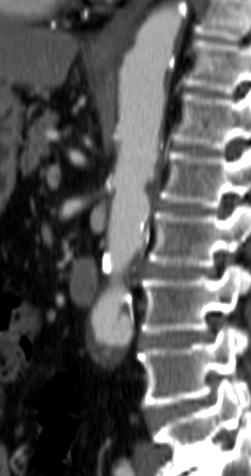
Sagittal CT angiography reformat of the abdominal aorta.
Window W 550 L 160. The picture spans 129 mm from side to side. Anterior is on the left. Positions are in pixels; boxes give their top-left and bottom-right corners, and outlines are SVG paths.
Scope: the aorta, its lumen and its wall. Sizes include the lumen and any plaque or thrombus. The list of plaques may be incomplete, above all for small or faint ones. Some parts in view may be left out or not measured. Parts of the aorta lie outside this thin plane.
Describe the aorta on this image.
Aorta from the descending thoracic part to the abdominal part outline M164 0L190 4L180 20L173 68L163 73L157 134L162 144L155 159L159 189L152 196L142 258L129 269L133 338L124 360L105 367L87 346L85 328L88 308L107 282L102 257L108 181L121 148L115 135L119 55L144 18L138 15Z: not aneurysmal, dissected or narrowed, greatest width here about 25 mm. Contrast-filled lumen: outline M172 7L178 11L180 24L163 73L160 144L153 176L143 188L148 214L137 225L143 246L114 275L107 244L116 190L108 186L121 148L119 74L143 25L152 15Z. Non-calcified wall material: outline M88 321L91 322L97 341L120 346L127 345L128 347L123 352V359L118 365L105 367L97 362L96 357L87 346L88 337L85 328Z; outline M137 250L139 251L138 264L129 269L127 284L130 289H125L120 284H114L89 313L88 308L103 289L102 286L107 282V277L120 274Z; outline M164 0H177V2L170 9H161L148 18L139 30L133 48L125 55L122 66L119 68V55L123 51L126 39L131 36L132 28L144 18V15Z. Wall calcification: (x=106, y=264); (x=129, y=298); (x=141, y=226); (x=171, y=63); (x=183, y=8).